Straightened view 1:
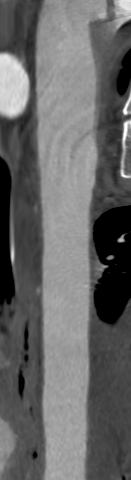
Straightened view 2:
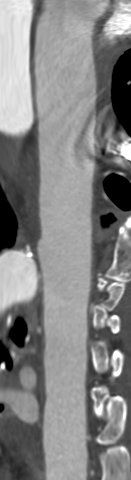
CT angiography: the aorta straightened along its center line, two perpendicular views.
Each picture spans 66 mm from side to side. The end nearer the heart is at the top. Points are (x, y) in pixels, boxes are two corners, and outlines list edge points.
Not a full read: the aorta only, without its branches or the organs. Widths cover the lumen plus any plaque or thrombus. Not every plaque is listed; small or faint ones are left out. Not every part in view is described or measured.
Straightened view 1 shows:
Aorta from the ascending part to the descending thoracic part (37, 0)-(105, 479): unremarkable, greatest width here about 28 mm.
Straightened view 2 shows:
Aorta from the ascending part to the descending thoracic part (35, 0)-(96, 479): normal, greatest width here about 28 mm.
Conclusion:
Normal aorta here.